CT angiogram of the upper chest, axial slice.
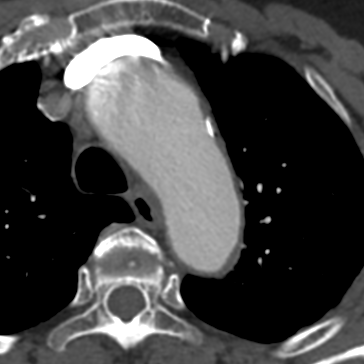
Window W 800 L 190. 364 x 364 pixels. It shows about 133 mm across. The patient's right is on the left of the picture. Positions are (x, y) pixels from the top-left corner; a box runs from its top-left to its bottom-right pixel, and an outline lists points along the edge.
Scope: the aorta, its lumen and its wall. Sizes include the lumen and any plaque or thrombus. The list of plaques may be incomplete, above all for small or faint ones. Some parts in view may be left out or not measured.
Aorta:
Aortic arch outline (104, 79) (184, 81) (195, 92) (200, 109) (213, 125) (213, 136) (226, 160) (242, 212) (242, 246) (235, 268) (229, 274) (196, 274) (170, 253) (170, 240) (159, 198) (88, 120) (91, 87): single lumen, without aneurysm or stenosis, cut lengthwise, about 33 mm wide. Non-calcified wall material: outline (238, 244) (241, 247) (239, 256) (233, 262) (235, 267) (222, 275) (220, 271), near 60 HU. Calcified plaque: (210, 131).
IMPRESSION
No aneurysm, dissection or stenosis here. Atherosclerosis, with calcified and non-calcified wall material.